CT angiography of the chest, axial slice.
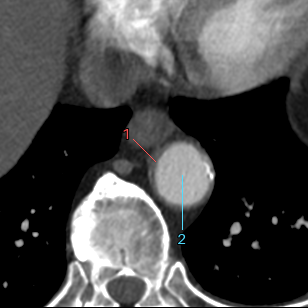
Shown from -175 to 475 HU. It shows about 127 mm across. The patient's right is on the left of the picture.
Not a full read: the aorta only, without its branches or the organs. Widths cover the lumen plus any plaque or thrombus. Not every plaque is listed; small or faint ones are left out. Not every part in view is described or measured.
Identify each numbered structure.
1. Non-calcified wall material in the descending aorta.
2. Contrast-filled lumen of the descending aorta.
No aneurysm, dissection or stenosis here. Atherosclerosis, with non-calcified plaque or thrombus.